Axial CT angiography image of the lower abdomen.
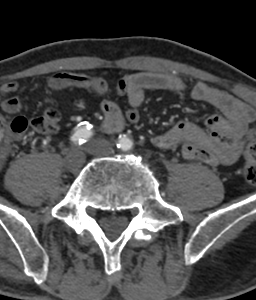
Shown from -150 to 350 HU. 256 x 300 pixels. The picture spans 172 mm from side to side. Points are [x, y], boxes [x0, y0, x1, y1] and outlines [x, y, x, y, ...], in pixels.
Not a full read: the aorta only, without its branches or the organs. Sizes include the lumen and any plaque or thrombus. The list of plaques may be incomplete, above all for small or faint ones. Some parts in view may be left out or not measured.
Findings:
Left iliac artery [120, 136, 129, 149]: single lumen, without aneurysm or stenosis, short axis about 7 mm (oblique cut). Contrast-filled lumen: near 220 HU.
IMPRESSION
No aneurysm, dissection or stenosis here.